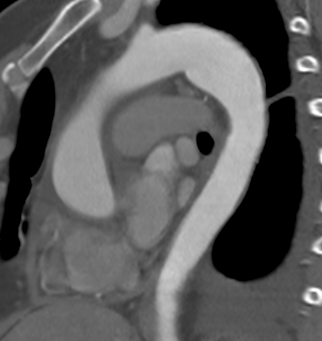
CT angiography, oblique sagittal view along the aortic arch.
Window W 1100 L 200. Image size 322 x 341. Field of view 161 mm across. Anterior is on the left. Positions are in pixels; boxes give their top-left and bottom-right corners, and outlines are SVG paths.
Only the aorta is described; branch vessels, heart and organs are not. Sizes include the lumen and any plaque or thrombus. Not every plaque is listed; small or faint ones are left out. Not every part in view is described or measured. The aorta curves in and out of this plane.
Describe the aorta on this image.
Aorta from the ascending part to the descending thoracic part outline M186 24L217 31L245 51L259 76L264 125L236 203L175 292L174 340H158L159 274L231 133L227 109L184 70L114 95L102 107L98 130L114 210H78L66 203L54 184L53 166L62 134L142 27L164 31Z: not aneurysmal, dissected or narrowed, up to about 28 mm wide on this picture.